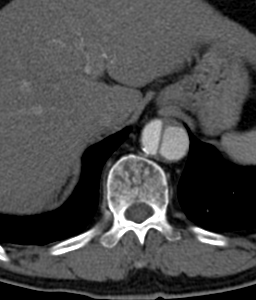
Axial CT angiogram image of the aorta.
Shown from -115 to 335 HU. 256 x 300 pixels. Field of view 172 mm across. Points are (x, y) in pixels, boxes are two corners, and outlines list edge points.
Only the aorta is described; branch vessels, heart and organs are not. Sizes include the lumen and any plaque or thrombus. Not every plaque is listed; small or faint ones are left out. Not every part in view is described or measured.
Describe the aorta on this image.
Aorta: (142, 119)-(187, 161)
- finding: dissection, with two lumens
- size: diameter about 30 mm
- true lumen: (151, 136), on the right side
- false lumen: outline (169, 127) (182, 129) (187, 138) (186, 149) (178, 158) (169, 159) (159, 151) (163, 142) (165, 130), on the left side, near 170 HU
- non-calcified wall material: outline (157, 150) (162, 156) (169, 160) (161, 161) (152, 157) (151, 156) (154, 155), on the posterior side; outline (161, 119) (173, 120) (181, 126) (179, 128) (169, 126) (164, 130) (159, 149) (158, 144) (162, 127), on the anterior side
- calcified plaque: (144, 149), along the right posterior wall